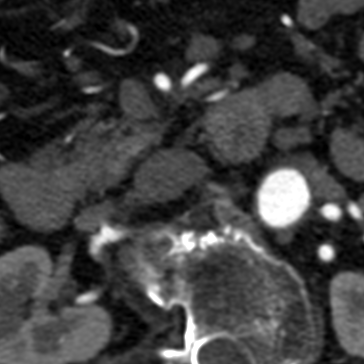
Axial CT angiogram image of the abdomen.
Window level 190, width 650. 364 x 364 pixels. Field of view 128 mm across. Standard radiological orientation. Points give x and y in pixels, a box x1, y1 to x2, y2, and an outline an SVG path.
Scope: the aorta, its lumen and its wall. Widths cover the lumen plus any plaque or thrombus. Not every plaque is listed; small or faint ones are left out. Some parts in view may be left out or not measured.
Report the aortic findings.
Abdominal aorta outline M278 168H295L305 178L310 193L309 206L286 226H272L258 213V189L264 178Z: no aneurysm, dissection or stenosis, measuring 21 by 18 mm.